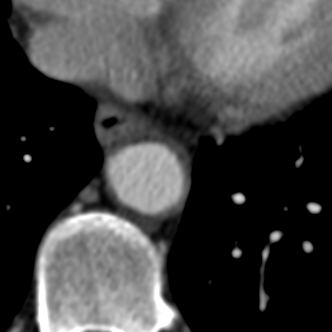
Transverse CT angiogram image through the chest.
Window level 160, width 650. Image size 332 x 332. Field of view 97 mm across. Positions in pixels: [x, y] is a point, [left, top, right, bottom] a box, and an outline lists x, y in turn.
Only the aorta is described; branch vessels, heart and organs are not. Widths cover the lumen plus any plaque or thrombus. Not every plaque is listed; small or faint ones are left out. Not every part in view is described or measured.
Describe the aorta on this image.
Descending aorta: outline [142, 136, 170, 140, 189, 161, 189, 180, 180, 196, 156, 213, 145, 213, 127, 204, 116, 193, 110, 178, 110, 161, 116, 148]
- finding: not aneurysmal, dissected or narrowed
- size: diameter about 23 mm
- non-calcified wall material: [184, 162], along the left anterior wall, near 20 HU